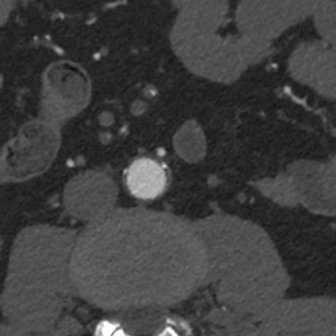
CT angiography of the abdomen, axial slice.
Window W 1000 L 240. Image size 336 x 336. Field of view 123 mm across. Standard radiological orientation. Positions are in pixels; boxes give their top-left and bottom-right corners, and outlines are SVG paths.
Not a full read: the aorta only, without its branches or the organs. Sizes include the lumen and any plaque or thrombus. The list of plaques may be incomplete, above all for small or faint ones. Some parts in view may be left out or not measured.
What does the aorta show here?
Abdominal aorta x1=126 y1=156 x2=169 y2=197: no aneurysm, dissection or stenosis, measuring 17 by 15 mm. Calcified plaque: (x=164, y=166), along the left anterior wall.